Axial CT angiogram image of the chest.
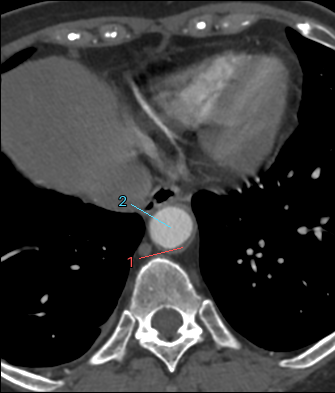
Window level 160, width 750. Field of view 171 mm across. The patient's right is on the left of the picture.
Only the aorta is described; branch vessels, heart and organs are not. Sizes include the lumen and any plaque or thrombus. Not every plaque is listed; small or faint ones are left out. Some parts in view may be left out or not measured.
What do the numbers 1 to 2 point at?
1. Non-calcified wall material in the descending aorta.
2. Lumen of the descending aorta.
No aneurysm, dissection or stenosis here. Atherosclerosis, with non-calcified plaque or thrombus.